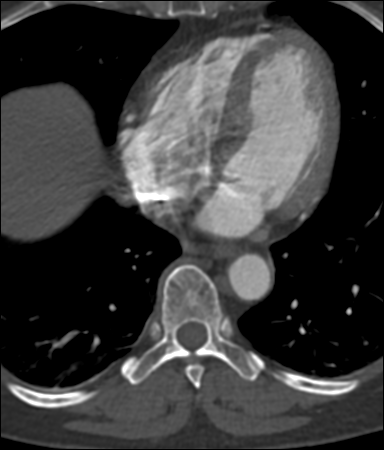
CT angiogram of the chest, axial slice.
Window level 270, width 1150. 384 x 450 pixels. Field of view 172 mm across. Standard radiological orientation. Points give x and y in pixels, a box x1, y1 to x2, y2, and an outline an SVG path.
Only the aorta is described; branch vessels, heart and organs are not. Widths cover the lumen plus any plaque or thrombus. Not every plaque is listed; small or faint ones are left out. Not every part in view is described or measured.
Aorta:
Descending thoracic aorta outline M245 255L261 258L269 270L267 289L259 297L252 299L241 297L234 290L230 280L231 266Z: unremarkable, diameter about 19 mm.
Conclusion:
Normal aorta here.